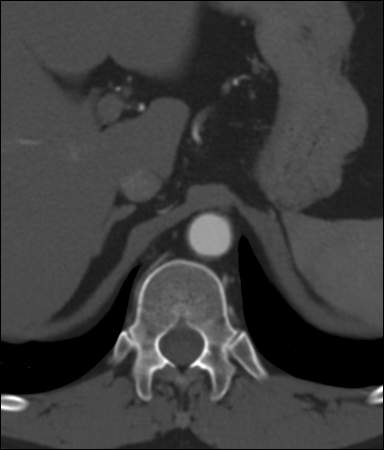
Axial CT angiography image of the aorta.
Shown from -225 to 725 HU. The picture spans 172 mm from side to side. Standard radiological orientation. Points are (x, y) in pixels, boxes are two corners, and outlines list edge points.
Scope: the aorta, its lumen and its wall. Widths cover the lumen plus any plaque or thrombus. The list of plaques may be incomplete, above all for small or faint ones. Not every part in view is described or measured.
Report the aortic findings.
Aorta (189, 213)-(230, 255): not aneurysmal, dissected or narrowed, diameter about 19 mm. Contrast-filled lumen: about 360 HU.